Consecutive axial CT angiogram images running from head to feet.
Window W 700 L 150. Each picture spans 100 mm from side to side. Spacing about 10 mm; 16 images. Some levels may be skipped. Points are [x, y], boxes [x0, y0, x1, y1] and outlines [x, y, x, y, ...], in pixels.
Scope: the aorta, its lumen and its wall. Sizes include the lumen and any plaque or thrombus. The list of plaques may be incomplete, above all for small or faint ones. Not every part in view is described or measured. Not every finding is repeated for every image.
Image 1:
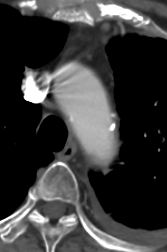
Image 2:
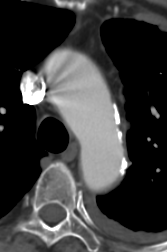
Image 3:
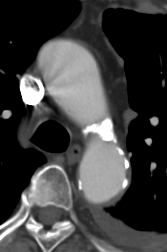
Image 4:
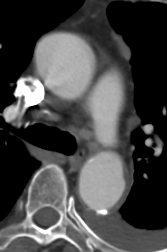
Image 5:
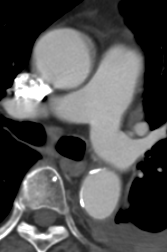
Image 1. Aortic arch outline [70, 62, 76, 62, 91, 71, 104, 90, 107, 105, 114, 115, 115, 126, 121, 137, 121, 142, 117, 149, 119, 158, 112, 167, 94, 168, 87, 163, 86, 152, 76, 137, 65, 113, 56, 101, 54, 82, 51, 75, 60, 67]: single lumen, without aneurysm or stenosis, cut lengthwise, about 28 mm wide. Non-calcified plaque or thrombus: [109, 163]. Wall calcification: [112, 127].
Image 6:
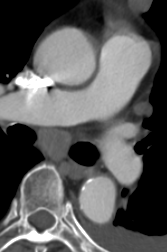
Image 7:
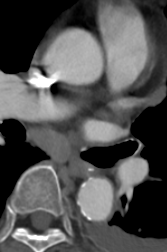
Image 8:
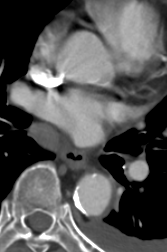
Image 8. Proximal ascending aorta [58, 32, 116, 84]: no aneurysm, dissection or stenosis, about 31 mm wide, cut at a slant. Descending aorta [73, 173, 115, 218]: no aneurysm, dissection or stenosis, measuring 27 by 25 mm. Contrast-filled lumen: [94, 192]. Non-calcified plaque or thrombus: [113, 195], on the left side. Wall calcification: [76, 198], on the right side.
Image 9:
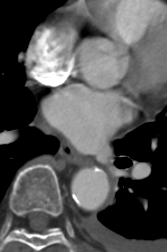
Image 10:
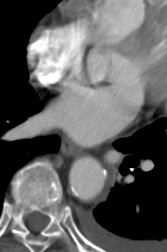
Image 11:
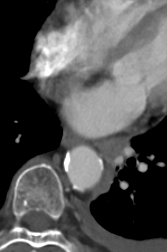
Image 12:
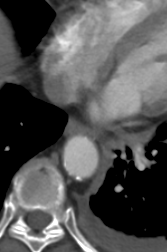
Image 12. Descending aorta [63, 135, 97, 179]: no aneurysm, dissection or stenosis, about 21 mm wide, cut at a slant. Wall calcification: [78, 177], along the posterior wall.
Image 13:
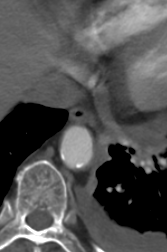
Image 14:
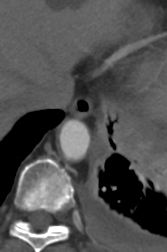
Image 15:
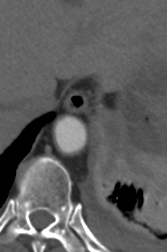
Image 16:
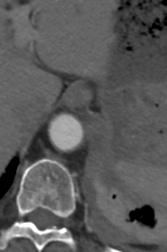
Image 13. Descending aorta [58, 127, 92, 168]: not aneurysmal, dissected or narrowed, short axis about 20 mm (oblique cut). Wall calcification: [78, 165], on the posterior side.
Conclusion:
Mild dilatation of the descending aorta, seen on image 4. Borderline calibre of the ascending aorta, seen from images 4 to 7. No dissection or stenosis on these images. Atherosclerosis, with calcified plaque and non-calcified plaque or thrombus.